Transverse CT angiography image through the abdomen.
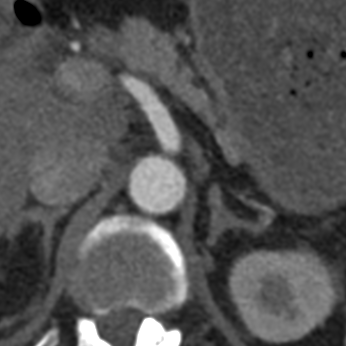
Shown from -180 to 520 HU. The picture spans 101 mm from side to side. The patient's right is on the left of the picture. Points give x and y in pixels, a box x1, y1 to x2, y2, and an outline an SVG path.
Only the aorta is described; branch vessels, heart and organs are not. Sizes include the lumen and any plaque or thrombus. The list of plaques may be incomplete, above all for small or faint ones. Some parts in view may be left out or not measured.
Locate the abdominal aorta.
x1=129 y1=156 x2=185 y2=212.
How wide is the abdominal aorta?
Diameter about 17 mm.
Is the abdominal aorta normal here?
Not aneurysmal, dissected or narrowed.
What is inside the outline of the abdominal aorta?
Lumen: about 310 HU.